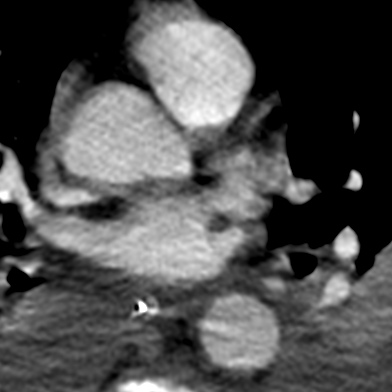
Axial CT angiogram image of the chest.
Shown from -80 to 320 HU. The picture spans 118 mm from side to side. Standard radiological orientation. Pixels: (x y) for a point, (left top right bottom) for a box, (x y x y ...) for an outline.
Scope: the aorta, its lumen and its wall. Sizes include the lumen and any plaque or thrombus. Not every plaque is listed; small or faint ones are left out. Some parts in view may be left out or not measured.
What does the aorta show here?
Proximal ascending aorta (89 139): no dissection or stenosis seen.
Descending aorta (201 293 278 368): no aneurysm, dissection or stenosis, measuring 24 by 23 mm. Patent lumen: near 170 HU.